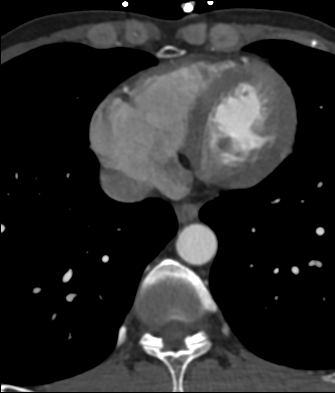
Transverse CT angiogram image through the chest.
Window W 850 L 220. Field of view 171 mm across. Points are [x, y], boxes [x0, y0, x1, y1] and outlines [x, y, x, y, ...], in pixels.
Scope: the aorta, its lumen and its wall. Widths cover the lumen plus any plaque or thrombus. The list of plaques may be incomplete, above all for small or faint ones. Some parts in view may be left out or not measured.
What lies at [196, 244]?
Patent lumen of the descending thoracic aorta.
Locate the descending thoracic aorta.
[177, 224, 216, 264].
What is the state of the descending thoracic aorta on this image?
No aneurysm, dissection or stenosis.
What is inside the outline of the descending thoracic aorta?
Patent lumen: about 420 HU.
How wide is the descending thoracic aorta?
Measuring 21 by 20 mm.